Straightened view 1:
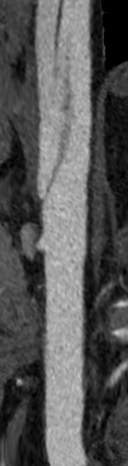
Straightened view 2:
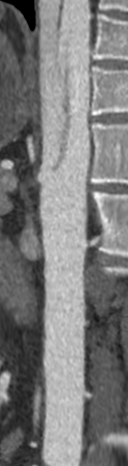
Straightened (curved planar) CT angiogram reformats of the aorta in two planes at right angles.
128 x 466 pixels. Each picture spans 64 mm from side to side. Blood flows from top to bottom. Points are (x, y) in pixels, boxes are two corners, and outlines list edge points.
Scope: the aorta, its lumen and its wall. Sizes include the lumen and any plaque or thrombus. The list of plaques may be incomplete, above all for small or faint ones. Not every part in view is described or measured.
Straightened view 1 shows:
Aorta from the descending thoracic part to the abdominal part (35, 0)-(90, 253): dissected, with a true and a false lumen, greatest width here about 26 mm. True lumen: outline (64, 0) (89, 0) (90, 137) (83, 253) (42, 236) (44, 201) (69, 162) (64, 157) (68, 149) (65, 133) (69, 116) (65, 113) (68, 106) (63, 97) (72, 91) (69, 83) (58, 82) (56, 71) (57, 38), near 410 HU. False lumen: outline (38, 0) (60, 0) (52, 39) (57, 55) (56, 80) (70, 88) (70, 92) (62, 97) (62, 107) (67, 115) (64, 133) (67, 149) (62, 158) (68, 162) (44, 200) (37, 190) (41, 121) (35, 37), near 370 HU.
Abdominal aorta (37, 236)-(85, 465): single lumen, without aneurysm or stenosis, greatest width here about 18 mm.
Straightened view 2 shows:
Aorta from the descending thoracic part to the abdominal part (36, 0)-(90, 246): dissection, with two lumens, up to about 24 mm wide on this picture. True lumen: (63, 210). False lumen: (53, 132), near 360 HU.
Abdominal aorta (43, 244)-(85, 465): no aneurysm, dissection or stenosis, up to about 20 mm wide on this picture.
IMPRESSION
Dissection of the descending thoracic aorta and abdominal aorta.